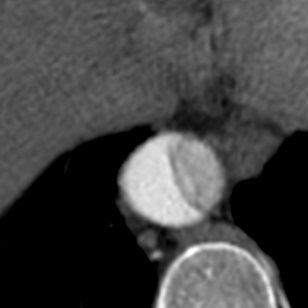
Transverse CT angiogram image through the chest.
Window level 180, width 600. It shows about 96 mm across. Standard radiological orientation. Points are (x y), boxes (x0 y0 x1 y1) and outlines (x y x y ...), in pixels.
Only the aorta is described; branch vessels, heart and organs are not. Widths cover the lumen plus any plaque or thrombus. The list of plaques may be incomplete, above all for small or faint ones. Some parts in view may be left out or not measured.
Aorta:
Descending aorta (121 132 222 225): dissected, with a true and a false lumen, 31 x 29 mm. True lumen: outline (186 137 204 143 213 152 222 172 219 197 210 208 199 208 190 199 173 169 171 149 180 138), on the left side. False lumen: outline (163 132 179 135 170 149 170 163 189 199 204 210 204 217 191 225 162 225 144 217 128 204 121 188 121 174 132 154), on the right side, near 390 HU.
Impression:
Dissection of the descending aorta.